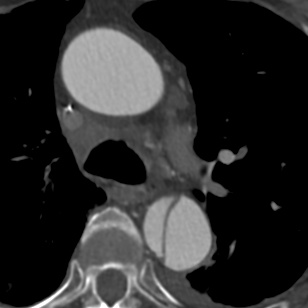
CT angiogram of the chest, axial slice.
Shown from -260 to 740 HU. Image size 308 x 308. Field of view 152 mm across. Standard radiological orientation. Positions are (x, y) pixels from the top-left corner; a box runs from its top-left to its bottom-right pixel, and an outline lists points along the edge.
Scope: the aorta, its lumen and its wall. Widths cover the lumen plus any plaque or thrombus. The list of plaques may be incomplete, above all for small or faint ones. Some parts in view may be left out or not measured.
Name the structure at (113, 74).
Patent lumen of the ascending aorta.
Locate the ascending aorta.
(61, 27)-(162, 115).
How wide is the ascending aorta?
Short axis about 41 mm (oblique cut).
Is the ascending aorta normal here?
Wider than usual; no dissection or stenosis.
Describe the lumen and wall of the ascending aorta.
Patent lumen: about 400 HU.
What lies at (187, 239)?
False lumen of the descending aorta.
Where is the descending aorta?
(144, 197)-(211, 270).
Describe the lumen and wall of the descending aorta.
True lumen: outline (162, 197) (173, 199) (163, 222) (166, 228) (165, 237) (162, 255) (158, 256) (145, 240) (144, 219) (148, 208), on the right side. False lumen: outline (181, 197) (192, 200) (202, 211) (210, 230) (211, 242) (208, 252) (196, 265) (185, 270) (175, 270) (164, 263) (164, 239) (167, 237) (166, 224) (171, 217) (169, 213), on the left posterior side, about 370 HU.
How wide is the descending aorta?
38 x 32 mm.
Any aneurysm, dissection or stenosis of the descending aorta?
Dissection, with two lumens.
The ascending aorta is spared here and on the rest of the scan: Stanford type B.